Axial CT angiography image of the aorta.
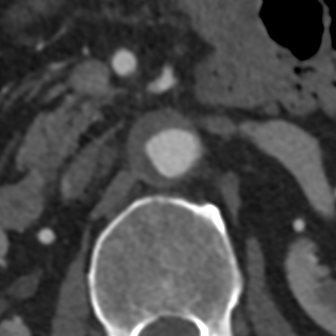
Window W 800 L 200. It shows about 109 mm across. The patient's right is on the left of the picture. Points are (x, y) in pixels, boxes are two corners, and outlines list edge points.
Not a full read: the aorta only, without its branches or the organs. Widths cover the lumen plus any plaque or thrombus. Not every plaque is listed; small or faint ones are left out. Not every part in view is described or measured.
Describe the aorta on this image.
Aorta (129, 112)-(203, 185): non-enhancing thickening of the wall, about 24 mm across. Patent lumen: (172, 151), taking 45% of the vessel's area. Wall thickening: (149, 127), on the right anterior side, near 50 HU.